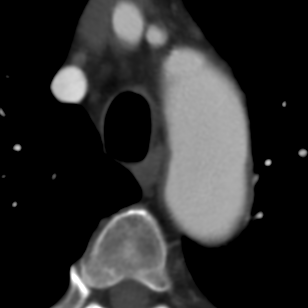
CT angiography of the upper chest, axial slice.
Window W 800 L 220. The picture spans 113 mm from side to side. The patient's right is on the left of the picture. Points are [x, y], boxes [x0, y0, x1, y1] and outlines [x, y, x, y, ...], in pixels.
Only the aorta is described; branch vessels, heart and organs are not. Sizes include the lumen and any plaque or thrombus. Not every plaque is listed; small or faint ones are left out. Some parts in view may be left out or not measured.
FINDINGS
Aortic arch [165, 50, 246, 237]: not aneurysmal, dissected or narrowed, seen along its length, about 28 mm in width.
Summary:
No aneurysm, dissection or stenosis here.